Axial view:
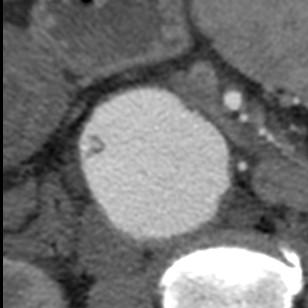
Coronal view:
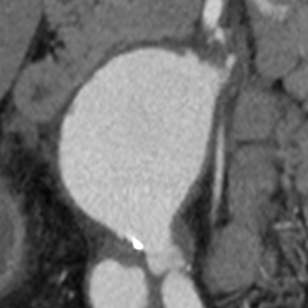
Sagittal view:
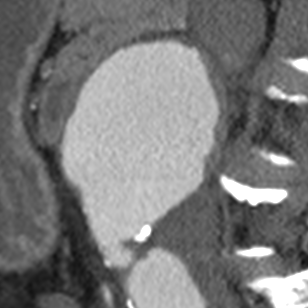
Enlarged CT angiogram views of one spot on the aorta in three planes.
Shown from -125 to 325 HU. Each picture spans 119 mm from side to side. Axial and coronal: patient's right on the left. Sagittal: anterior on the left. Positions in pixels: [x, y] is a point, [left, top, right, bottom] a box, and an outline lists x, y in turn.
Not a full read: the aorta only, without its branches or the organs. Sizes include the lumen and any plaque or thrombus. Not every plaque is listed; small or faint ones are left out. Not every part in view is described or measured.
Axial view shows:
Abdominal aorta outline [138, 86, 168, 87, 189, 96, 206, 113, 226, 145, 226, 195, 217, 213, 201, 229, 187, 236, 170, 239, 135, 238, 117, 229, 93, 206, 82, 183, 79, 143, 89, 114, 107, 96, 121, 89]: aneurysmal dilatation, diameter about 59 mm. Lumen: near 210 HU. Non-calcified wall material: outline [171, 89, 189, 96, 199, 108, 193, 112, 185, 109, 185, 105, 170, 92], on the left anterior side.
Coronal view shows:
Abdominal aorta outline [144, 47, 199, 54, 221, 71, 212, 106, 212, 117, 220, 121, 210, 122, 210, 153, 196, 192, 189, 194, 189, 208, 173, 223, 180, 247, 125, 247, 122, 237, 81, 211, 58, 181, 62, 126, 56, 123, 63, 121, 76, 89, 111, 57]: aneurysm, up to about 56 mm wide on this picture. Non-calcified wall material: [174, 243]; [192, 189].
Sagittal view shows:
Abdominal aorta outline [155, 40, 194, 47, 209, 71, 221, 116, 205, 157, 209, 162, 203, 164, 203, 182, 186, 196, 188, 202, 155, 222, 156, 231, 139, 235, 146, 240, 93, 240, 86, 230, 88, 216, 60, 166, 67, 115, 81, 83, 109, 53]: aneurysmal, up to about 55 mm wide on this picture. Non-calcified wall material: [77, 192]. Wall calcification: [146, 230].
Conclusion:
Aneurysm of the abdominal aorta. Calcified and non-calcified wall material.